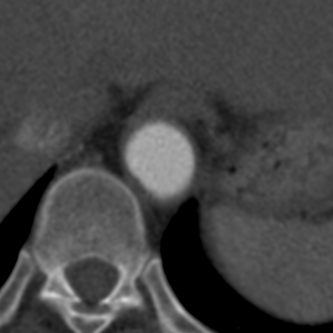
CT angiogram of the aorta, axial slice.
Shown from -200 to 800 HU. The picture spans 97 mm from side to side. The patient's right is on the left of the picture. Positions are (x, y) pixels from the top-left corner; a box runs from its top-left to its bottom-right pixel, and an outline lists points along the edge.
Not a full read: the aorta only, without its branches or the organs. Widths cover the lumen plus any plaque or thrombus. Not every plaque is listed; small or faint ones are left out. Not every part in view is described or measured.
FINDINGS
Aorta (126, 122)-(192, 195): no aneurysm, dissection or stenosis, 22 x 19 mm.
Summary:
No aneurysm, dissection or stenosis here.